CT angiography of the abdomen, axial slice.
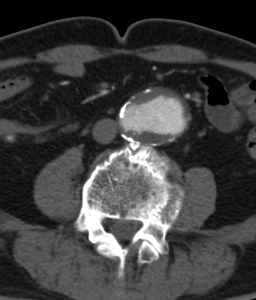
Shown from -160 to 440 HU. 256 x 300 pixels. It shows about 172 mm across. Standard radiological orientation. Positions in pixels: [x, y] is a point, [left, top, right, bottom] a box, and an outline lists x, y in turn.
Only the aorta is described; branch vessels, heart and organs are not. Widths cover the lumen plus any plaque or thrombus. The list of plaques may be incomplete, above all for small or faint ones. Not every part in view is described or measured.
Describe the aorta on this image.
Abdominal aorta [120, 89, 187, 145]: aneurysmal, short axis about 37 mm (oblique cut). Contrast-filled lumen: [161, 116], about 260 HU. Non-calcified plaque or thrombus: outline [152, 89, 167, 90, 179, 96, 185, 104, 187, 120, 186, 121, 182, 116, 183, 112, 180, 103, 172, 97, 166, 99, 160, 95, 139, 106, 130, 104, 131, 102, 128, 100, 129, 99, 141, 93, 148, 93], along the anterior wall; outline [129, 129, 137, 131, 138, 133, 146, 130, 160, 134, 170, 133, 172, 136, 163, 141, 142, 143, 140, 140, 127, 135, 125, 132], on the posterior side. Calcified plaque: [122, 110], along the right wall; [130, 139], along the right posterior wall.